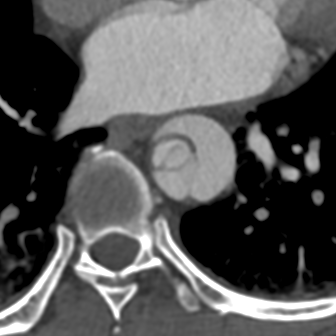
Transverse CT angiography image through the chest.
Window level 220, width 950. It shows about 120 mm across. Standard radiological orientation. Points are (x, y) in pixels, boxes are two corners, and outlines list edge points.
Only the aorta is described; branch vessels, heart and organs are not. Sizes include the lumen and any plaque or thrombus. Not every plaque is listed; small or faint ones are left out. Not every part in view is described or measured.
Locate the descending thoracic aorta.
(153, 116)-(233, 200).
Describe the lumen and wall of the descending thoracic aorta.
True lumen: outline (165, 140) (181, 140) (193, 158) (170, 168) (163, 164) (156, 166) (153, 163) (155, 148), on the right side, near 330 HU. False lumen: (210, 168), about 340 HU.
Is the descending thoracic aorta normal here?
Dissection.
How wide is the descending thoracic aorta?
31 x 29 mm.